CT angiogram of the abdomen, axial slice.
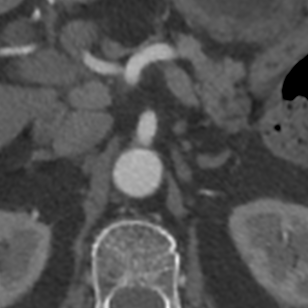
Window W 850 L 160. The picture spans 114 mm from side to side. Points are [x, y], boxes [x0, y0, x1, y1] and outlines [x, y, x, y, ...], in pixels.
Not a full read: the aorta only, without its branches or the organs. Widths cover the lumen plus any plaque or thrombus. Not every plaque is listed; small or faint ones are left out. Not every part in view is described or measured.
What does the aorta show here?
Abdominal aorta [114, 149, 160, 195]: not aneurysmal, dissected or narrowed, diameter about 17 mm. Lumen: about 300 HU.